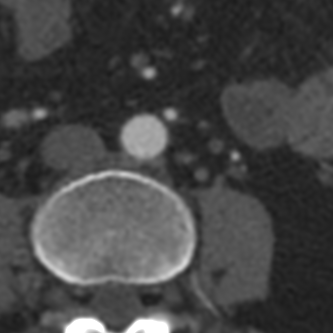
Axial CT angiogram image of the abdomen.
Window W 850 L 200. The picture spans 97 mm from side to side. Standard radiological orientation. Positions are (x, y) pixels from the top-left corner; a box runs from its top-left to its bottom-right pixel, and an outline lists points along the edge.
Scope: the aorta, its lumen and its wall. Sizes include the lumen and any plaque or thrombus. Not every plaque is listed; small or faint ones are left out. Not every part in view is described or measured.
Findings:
Abdominal aorta (124, 118)-(164, 154): single lumen, without aneurysm or stenosis, 12 x 11 mm. Lumen: near 320 HU.
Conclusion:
No aneurysm, dissection or stenosis here.